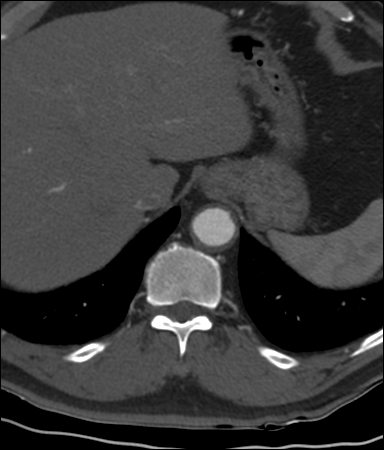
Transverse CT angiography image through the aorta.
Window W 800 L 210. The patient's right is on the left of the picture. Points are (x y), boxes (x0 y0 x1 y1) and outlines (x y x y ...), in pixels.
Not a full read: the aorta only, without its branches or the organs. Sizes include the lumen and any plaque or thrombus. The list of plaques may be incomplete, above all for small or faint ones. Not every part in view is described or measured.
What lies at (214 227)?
Lumen of the aorta.
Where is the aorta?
(194 209 233 251).
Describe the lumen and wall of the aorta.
Lumen: (214 227), about 320 HU. Non-calcified wall material: outline (194 232 202 242 208 245 220 245 229 239 230 242 224 248 210 251 197 242), along the posterior wall.
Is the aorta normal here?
No aneurysm, dissection or stenosis.